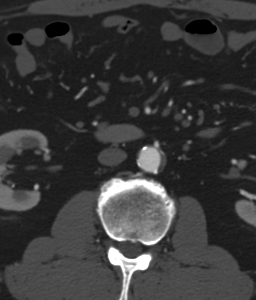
CT angiography of the abdomen, axial slice.
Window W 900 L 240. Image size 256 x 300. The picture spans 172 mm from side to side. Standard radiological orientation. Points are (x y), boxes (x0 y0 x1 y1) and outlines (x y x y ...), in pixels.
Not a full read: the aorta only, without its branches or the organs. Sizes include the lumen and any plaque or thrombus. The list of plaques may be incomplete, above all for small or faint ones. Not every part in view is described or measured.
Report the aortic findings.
Abdominal aorta: outline (147 144 153 144 159 147 165 155 165 163 157 173 146 172 136 163 136 156 139 150)
- finding: single lumen, without aneurysm or stenosis
- size: 20 x 20 mm
- patent lumen: outline (154 146 157 147 160 155 159 165 157 168 154 167 150 172 145 171 139 161 139 153 141 150 143 151)
- non-calcified wall material: outline (161 154 165 155 165 163 159 171 158 168 161 162), along the left wall, near 50 HU
- calcified plaque: (144 148), on the right anterior side